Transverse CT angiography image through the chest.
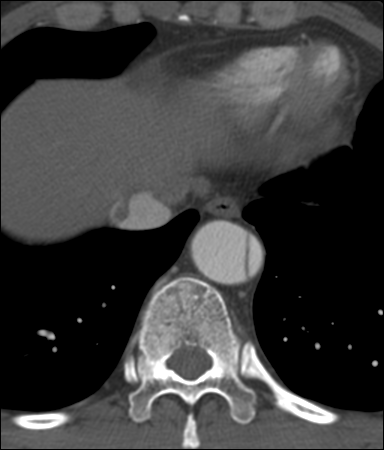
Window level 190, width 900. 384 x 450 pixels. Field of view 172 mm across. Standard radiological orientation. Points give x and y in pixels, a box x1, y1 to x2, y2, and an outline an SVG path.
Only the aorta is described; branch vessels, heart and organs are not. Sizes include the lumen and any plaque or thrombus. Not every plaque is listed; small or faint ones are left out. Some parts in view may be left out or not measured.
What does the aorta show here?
[{"segment": "descending aorta", "location": "outline M212 222H228L255 238L260 246L261 259L252 275L242 281L222 282L210 278L198 267L192 243L200 229Z", "finding": "dissection", "size": "32 x 26 mm", "true lumen": "(x=255, y=255), along the left wall, near 340 HU", "false lumen": "(x=219, y=250), about 320 HU"}]